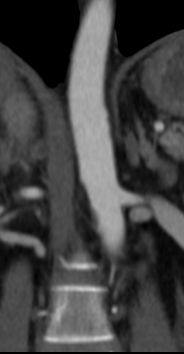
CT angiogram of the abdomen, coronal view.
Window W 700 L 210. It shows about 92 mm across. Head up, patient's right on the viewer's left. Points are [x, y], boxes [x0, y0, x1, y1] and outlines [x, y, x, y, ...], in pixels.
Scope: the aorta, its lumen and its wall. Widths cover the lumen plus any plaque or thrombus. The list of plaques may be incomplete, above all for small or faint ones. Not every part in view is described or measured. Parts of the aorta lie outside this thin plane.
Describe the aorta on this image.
Aorta from the descending thoracic part to the abdominal part: outline [94, 0, 109, 0, 110, 9, 109, 32, 102, 73, 102, 103, 107, 114, 115, 180, 120, 190, 125, 193, 125, 200, 119, 207, 122, 232, 116, 246, 109, 246, 106, 243, 100, 229, 98, 214, 81, 178, 80, 157, 74, 136, 69, 97, 73, 57, 81, 27]
- finding: no aneurysm, dissection or stenosis
- size: up to about 18 mm wide on this picture